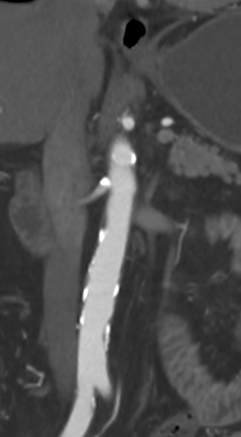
Coronal CT angiography reformat of the abdominal aorta.
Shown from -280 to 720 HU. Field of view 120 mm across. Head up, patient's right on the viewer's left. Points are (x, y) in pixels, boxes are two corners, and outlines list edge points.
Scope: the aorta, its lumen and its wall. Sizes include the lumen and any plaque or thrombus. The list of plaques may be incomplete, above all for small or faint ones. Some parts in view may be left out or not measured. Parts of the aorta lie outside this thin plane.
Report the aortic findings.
Abdominal aorta outline (116, 139) (127, 141) (136, 156) (136, 165) (132, 169) (135, 190) (128, 242) (124, 246) (108, 321) (105, 369) (109, 392) (77, 393) (78, 324) (88, 268) (97, 250) (100, 226) (106, 220) (110, 195) (109, 190) (101, 190) (97, 184) (109, 175) (107, 156): not aneurysmal, dissected or narrowed, up to about 16 mm wide on this picture. Wall calcification: (82, 320); (85, 292); (101, 236); (107, 329); (116, 289); (133, 158).